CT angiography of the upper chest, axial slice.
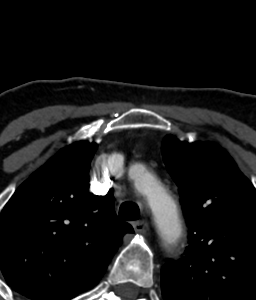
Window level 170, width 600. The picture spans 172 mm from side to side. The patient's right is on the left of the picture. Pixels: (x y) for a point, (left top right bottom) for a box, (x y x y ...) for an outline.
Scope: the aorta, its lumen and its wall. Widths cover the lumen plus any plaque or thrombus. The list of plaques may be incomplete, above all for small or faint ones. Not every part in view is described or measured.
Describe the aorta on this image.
Aortic arch outline (139 168 143 168 151 173 159 185 170 188 180 204 185 226 185 240 184 248 174 256 169 256 162 250 150 225 152 209 147 197 136 187 131 177 131 173): not aneurysmal, dissected or narrowed, cut lengthwise, about 22 mm wide. Contrast-filled lumen: outline (139 168 144 169 144 173 139 177 151 175 175 205 177 222 180 230 178 236 174 238 173 241 169 242 165 238 165 235 162 234 147 196 136 187 135 179 131 177 131 173), about 280 HU. Non-calcified wall material: (171 249).